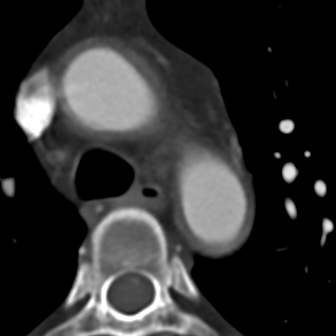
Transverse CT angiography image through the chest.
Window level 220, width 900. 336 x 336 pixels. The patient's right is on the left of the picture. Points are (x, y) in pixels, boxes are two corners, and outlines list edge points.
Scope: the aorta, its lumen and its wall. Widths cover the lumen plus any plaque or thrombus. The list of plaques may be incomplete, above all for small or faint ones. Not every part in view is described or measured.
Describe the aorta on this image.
Ascending aorta: outline (95, 34) (109, 34) (128, 51) (141, 57) (159, 75) (164, 87) (164, 101) (157, 122) (146, 135) (137, 135) (121, 144) (86, 139) (62, 119) (62, 113) (69, 104) (64, 93) (67, 69) (62, 58) (78, 40)
- finding: no dissection or stenosis seen
- lumen: (110, 92)
- non-calcified wall material: (128, 134), nearly circumferential
Descending thoracic aorta: outline (207, 162) (227, 169) (238, 182) (244, 204) (259, 212) (257, 220) (249, 225) (240, 241) (218, 257) (202, 253) (191, 244) (171, 198) (182, 187) (189, 169)
- finding: single lumen, without aneurysm or stenosis
- lumen: outline (207, 162) (217, 164) (230, 173) (242, 193) (242, 219) (229, 237) (204, 237) (195, 231) (186, 217) (184, 178) (194, 166), near 350 HU
- non-calcified wall material: (252, 217), along the left wall